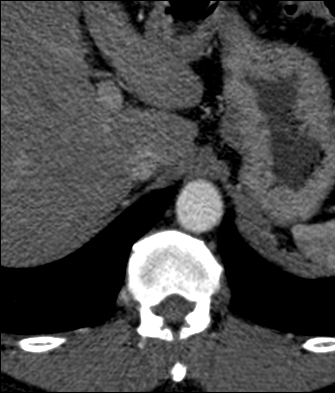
Axial CT angiogram image of the aorta.
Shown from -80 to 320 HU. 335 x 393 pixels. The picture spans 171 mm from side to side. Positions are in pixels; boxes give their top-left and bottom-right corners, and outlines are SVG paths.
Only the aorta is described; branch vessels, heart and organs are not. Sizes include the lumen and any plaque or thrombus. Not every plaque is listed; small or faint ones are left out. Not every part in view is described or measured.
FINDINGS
Aorta outline M191 182L208 183L222 198V216L219 222L208 230H190L178 219L176 213L178 195Z: single lumen, without aneurysm or stenosis, diameter about 25 mm. Lumen: near 200 HU.
IMPRESSION
No aneurysm, dissection or stenosis here.